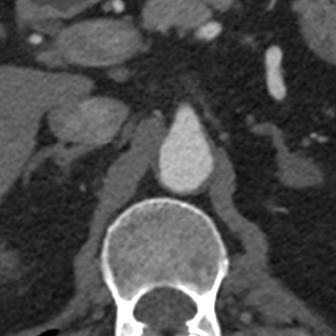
Transverse CT angiogram image through the aorta.
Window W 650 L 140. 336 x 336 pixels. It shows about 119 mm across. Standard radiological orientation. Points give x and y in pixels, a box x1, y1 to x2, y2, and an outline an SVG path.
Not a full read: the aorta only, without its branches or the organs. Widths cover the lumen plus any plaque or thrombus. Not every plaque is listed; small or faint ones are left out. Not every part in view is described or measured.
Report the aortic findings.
Aorta: x1=156 y1=120 x2=210 y2=190
- finding: single lumen, without aneurysm or stenosis
- size: about 19 mm wide, cut at a slant
- lumen: about 270 HU